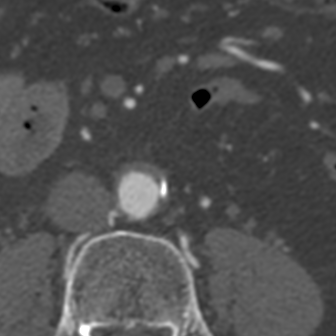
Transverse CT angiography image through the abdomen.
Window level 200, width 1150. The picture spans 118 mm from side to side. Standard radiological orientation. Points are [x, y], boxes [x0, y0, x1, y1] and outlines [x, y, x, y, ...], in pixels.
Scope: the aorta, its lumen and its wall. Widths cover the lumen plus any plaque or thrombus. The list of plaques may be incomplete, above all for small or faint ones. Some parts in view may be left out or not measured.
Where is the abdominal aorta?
[120, 164, 167, 214].
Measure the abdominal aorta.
Measuring 19 by 17 mm.
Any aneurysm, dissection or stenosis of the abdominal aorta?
Not aneurysmal, dissected or narrowed.
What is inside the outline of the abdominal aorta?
Contrast-filled lumen: outline [132, 174, 149, 177, 159, 189, 153, 205, 144, 214, 136, 209, 127, 211, 122, 206, 124, 200, 120, 198, 120, 187], near 420 HU. Non-calcified plaque or thrombus: outline [130, 164, 146, 164, 153, 168, 158, 173, 157, 181, 153, 182, 149, 176, 140, 173, 123, 178, 122, 170], on the anterior side. Wall calcification: [163, 190], along the left wall.